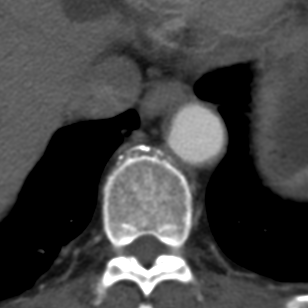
Transverse CT angiography image through the aorta.
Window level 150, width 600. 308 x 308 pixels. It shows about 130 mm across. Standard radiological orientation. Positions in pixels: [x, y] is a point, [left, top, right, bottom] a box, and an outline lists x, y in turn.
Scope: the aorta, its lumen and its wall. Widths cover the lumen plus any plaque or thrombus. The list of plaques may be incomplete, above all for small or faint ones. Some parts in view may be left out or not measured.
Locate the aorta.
Outline [186, 104, 205, 104, 215, 109, 226, 125, 226, 145, 223, 151, 215, 161, 205, 166, 186, 166, 177, 161, 165, 145, 165, 125, 168, 119].
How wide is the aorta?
27 x 26 mm.
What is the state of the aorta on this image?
Single lumen, without aneurysm or stenosis.
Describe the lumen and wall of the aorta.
Contrast-filled lumen: outline [188, 104, 197, 104, 208, 109, 218, 119, 223, 130, 223, 142, 217, 154, 204, 161, 185, 161, 168, 144, 173, 119], near 270 HU.